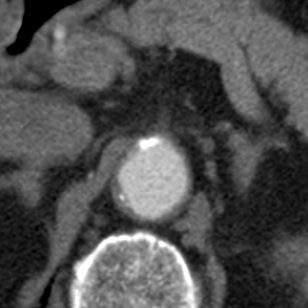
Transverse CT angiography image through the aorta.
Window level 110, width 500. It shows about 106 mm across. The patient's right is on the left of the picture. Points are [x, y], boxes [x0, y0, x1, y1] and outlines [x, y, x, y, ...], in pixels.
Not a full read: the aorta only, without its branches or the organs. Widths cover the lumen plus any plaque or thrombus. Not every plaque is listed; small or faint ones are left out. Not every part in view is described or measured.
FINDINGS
Aorta [117, 135, 188, 222]: wider than usual, diameter about 27 mm. Non-calcified plaque or thrombus: [174, 211], on the left posterior side, about 60 HU. Wall calcification: [144, 144], on the anterior side.
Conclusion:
Mild dilatation of the aorta. Calcified and non-calcified wall material.